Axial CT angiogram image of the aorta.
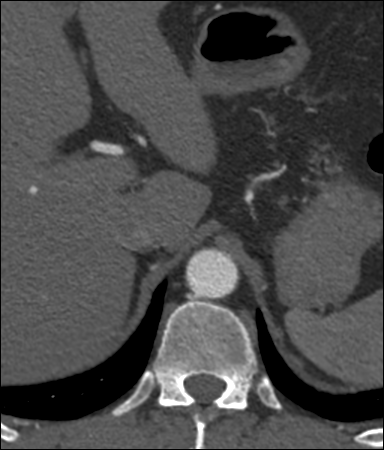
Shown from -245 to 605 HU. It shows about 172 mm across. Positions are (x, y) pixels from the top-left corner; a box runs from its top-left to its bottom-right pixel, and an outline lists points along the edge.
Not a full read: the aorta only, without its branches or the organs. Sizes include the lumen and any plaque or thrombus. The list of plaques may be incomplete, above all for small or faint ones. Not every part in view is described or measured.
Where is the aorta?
(188, 251)-(236, 297).
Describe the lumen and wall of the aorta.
Patent lumen: near 340 HU.
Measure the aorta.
Diameter about 22 mm.
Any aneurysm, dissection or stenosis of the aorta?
No aneurysm, dissection or stenosis.